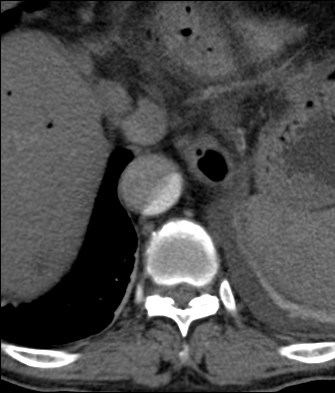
Transverse CT angiogram image through the chest.
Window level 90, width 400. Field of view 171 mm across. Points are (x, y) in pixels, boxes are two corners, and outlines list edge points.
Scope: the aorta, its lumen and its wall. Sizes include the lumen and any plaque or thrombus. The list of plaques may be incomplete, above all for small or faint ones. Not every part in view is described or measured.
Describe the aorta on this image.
Descending thoracic aorta: (121, 155)-(178, 214)
- finding: dissection
- size: 32 x 30 mm
- true lumen: outline (172, 174) (176, 174) (178, 178) (178, 194) (175, 200) (158, 213) (145, 213) (144, 210) (152, 200) (157, 198) (160, 190) (169, 184), on the left posterior side, near 180 HU
- false lumen: outline (144, 155) (164, 157) (175, 167) (176, 172) (171, 174) (168, 184) (159, 190) (156, 198) (151, 200) (142, 213) (138, 213) (124, 201) (121, 193) (121, 179) (132, 161), near 70 HU